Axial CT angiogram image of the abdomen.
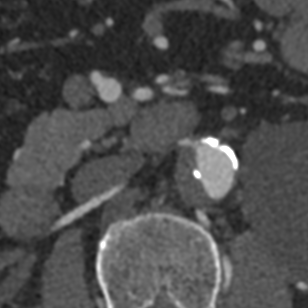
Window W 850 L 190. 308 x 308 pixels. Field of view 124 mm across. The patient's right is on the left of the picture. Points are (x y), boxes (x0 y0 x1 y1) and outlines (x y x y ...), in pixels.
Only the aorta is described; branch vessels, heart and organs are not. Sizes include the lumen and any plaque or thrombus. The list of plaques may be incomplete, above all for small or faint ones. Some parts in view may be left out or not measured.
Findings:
Abdominal aorta (178 139 237 204): dissection, about 25 mm across. True lumen: outline (201 143 223 152 232 166 232 181 222 196 210 196 200 180 196 145), on the left side, near 310 HU. Non-calcified wall material: outline (188 147 197 152 197 167 192 163 185 164 188 174 197 184 202 183 210 197 220 198 215 203 195 203 179 187 178 162), on the right posterior side. Wall calcification: (197 174), along the right wall; (213 142), on the left anterior side.
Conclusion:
Dissection of the abdominal aorta. Aortic wall calcification.